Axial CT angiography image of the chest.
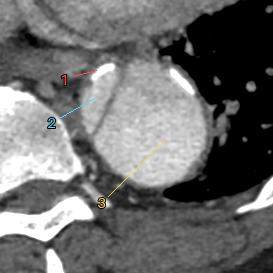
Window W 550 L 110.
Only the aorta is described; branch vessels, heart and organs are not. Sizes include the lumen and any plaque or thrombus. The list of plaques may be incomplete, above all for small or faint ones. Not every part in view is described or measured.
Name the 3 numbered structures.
1. Wall calcification in the descending aorta.
2. True lumen of the descending aorta.
3. False lumen of the descending aorta.
Dissection of the descending aorta. Calcified plaque.